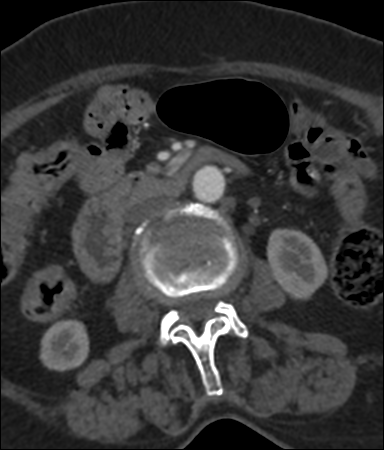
CT angiography of the abdomen, axial slice.
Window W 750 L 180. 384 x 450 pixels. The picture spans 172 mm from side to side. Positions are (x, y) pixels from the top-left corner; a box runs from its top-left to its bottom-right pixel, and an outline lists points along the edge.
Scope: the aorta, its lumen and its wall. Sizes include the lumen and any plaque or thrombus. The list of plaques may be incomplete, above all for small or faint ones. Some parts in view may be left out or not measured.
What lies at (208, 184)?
Patent lumen of the abdominal aorta.
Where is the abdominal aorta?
(194, 167)-(222, 200).
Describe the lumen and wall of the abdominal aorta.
Patent lumen: about 310 HU.
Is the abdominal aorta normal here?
Single lumen, without aneurysm or stenosis.
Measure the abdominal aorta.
16 x 13 mm.